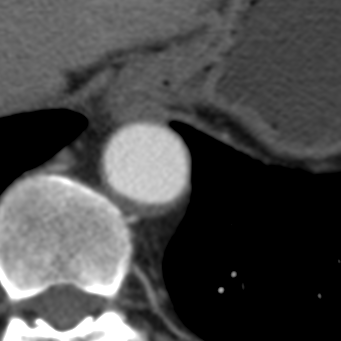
CT angiogram of the chest, axial slice.
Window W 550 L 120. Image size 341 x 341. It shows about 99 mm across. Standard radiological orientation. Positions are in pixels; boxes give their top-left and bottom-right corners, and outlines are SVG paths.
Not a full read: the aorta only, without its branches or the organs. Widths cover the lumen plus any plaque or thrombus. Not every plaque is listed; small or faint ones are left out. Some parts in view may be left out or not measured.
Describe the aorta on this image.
Descending thoracic aorta outline M135 124L168 130L185 152L187 184L183 197L173 210L157 217L126 212L110 196L101 178L108 144L120 130Z: not aneurysmal, dissected or narrowed, 28 x 25 mm. Non-calcified wall material: outline M112 189L147 204H161L176 196L181 199L163 215L138 217L126 212L110 196Z, along the posterior wall.